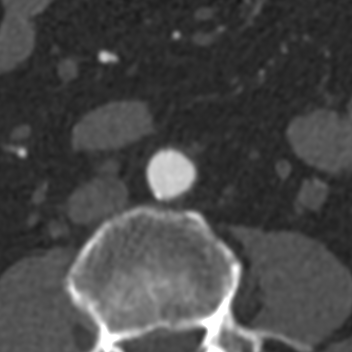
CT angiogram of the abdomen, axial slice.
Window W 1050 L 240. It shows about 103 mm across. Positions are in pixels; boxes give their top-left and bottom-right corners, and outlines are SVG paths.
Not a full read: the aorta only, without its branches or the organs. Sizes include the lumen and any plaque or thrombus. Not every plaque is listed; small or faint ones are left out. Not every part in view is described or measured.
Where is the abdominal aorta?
x1=148 y1=150 x2=193 y2=200.
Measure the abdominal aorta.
Diameter about 14 mm.
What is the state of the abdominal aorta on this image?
No aneurysm, dissection or stenosis.
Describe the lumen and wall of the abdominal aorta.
Patent lumen: about 540 HU.